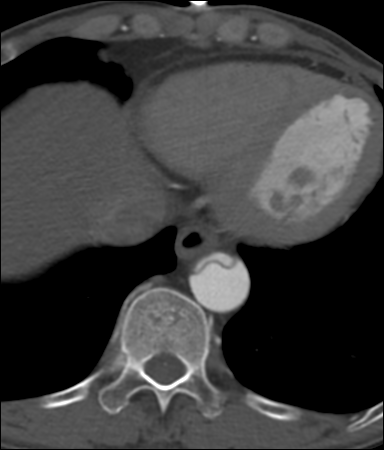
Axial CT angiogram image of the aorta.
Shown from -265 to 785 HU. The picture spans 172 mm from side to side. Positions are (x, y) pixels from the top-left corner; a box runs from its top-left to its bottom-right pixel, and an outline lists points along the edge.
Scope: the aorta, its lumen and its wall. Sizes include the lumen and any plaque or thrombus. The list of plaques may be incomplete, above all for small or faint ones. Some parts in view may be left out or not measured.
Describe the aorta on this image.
Aorta (191, 254)-(248, 311): dissected, with a true and a false lumen, about 26 mm across. True lumen: outline (213, 254) (227, 255) (232, 259) (231, 266) (216, 260) (206, 261) (206, 258), on the anterior side. False lumen: (219, 288), about 490 HU.